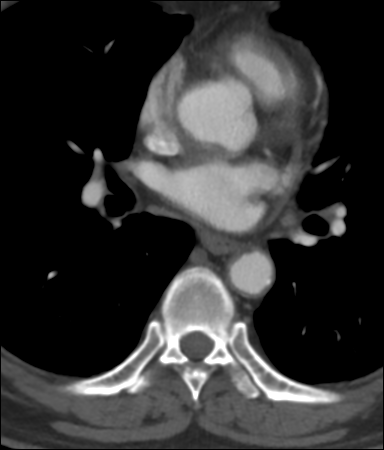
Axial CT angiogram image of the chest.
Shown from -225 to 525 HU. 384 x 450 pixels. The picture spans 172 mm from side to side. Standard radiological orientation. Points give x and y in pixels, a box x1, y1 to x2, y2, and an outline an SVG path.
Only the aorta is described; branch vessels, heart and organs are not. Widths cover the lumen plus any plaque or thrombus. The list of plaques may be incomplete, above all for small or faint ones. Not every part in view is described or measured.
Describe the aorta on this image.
Descending thoracic aorta outline M242 249H257L263 252L272 264V281L260 293L241 294L235 291L227 280L228 261Z: not aneurysmal, dissected or narrowed, about 21 mm across. Patent lumen: outline M254 252L264 255L269 261L270 278L260 291L249 293L231 281L230 271L231 266L243 255Z, near 270 HU. Non-calcified wall material: (x=236, y=257), along the right anterior wall.